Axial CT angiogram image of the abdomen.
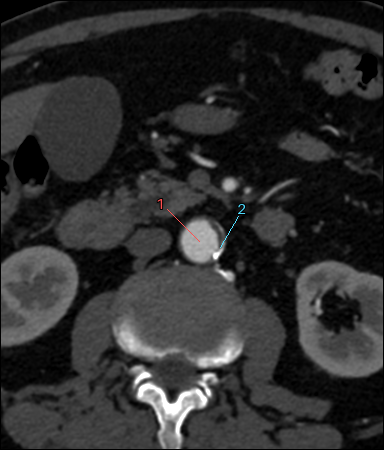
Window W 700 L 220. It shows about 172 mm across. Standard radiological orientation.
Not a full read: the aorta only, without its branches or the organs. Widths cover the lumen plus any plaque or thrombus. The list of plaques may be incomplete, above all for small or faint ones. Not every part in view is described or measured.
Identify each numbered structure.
1. Patent lumen of the abdominal aorta.
2. Calcified plaque in the abdominal aorta.
No aneurysm, dissection or stenosis here. Atherosclerosis, with calcified and non-calcified wall material.